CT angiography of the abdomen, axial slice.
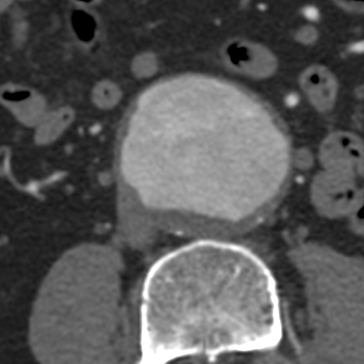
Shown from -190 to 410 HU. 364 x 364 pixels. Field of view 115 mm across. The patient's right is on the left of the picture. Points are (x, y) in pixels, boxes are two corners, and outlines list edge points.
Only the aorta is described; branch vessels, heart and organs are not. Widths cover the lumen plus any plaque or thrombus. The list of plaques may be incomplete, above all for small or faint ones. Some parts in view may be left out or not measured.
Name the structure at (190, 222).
Non-calcified wall material in the abdominal aorta.
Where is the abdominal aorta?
(121, 75)-(289, 237).
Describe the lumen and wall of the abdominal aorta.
Contrast-filled lumen: near 180 HU. Non-calcified wall material: outline (275, 193) (279, 198) (257, 222) (242, 231) (219, 237) (168, 229) (143, 210) (144, 206) (184, 208) (236, 221), along the posterior wall; outline (246, 90) (257, 94) (274, 111) (282, 131) (245, 94), on the left anterior side.
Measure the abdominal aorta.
About 52 mm across.
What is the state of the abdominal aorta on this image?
Aneurysmal.